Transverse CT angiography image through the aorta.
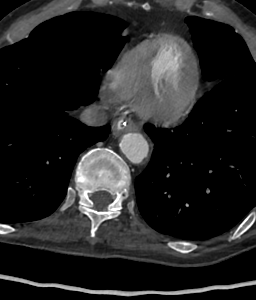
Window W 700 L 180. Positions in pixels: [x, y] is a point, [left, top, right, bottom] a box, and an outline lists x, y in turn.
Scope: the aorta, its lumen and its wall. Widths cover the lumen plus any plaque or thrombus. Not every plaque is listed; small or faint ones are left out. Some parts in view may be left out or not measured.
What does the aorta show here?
Aorta: [119, 133, 147, 162]
- finding: single lumen, without aneurysm or stenosis
- calcified plaque: [121, 145], on the right side